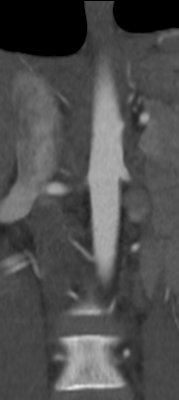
Coronal CT angiography reformat of the abdominal aorta.
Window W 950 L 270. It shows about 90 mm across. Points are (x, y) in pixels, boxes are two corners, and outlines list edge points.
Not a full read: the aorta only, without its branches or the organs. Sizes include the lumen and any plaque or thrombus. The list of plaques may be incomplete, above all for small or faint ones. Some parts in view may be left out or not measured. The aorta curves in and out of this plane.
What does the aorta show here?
Aorta from the diaphragm to the abdominal part outline (100, 71) (108, 73) (116, 96) (118, 116) (123, 122) (122, 159) (127, 170) (127, 176) (122, 176) (117, 181) (119, 190) (117, 235) (113, 261) (108, 272) (101, 272) (94, 256) (92, 198) (88, 183) (93, 137) (93, 109): unremarkable, greatest width here about 18 mm.